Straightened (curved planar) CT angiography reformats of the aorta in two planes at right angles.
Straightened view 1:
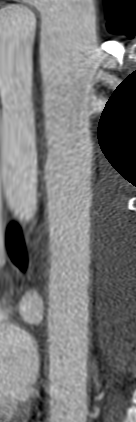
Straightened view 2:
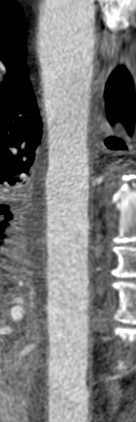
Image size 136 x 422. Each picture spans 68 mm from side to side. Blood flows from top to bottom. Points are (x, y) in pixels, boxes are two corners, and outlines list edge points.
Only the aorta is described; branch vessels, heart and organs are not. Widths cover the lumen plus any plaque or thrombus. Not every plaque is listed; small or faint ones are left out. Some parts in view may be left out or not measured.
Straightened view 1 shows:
Aorta from the ascending part to the descending thoracic part: outline (23, 0) (92, 0) (96, 42) (112, 55) (91, 86) (101, 99) (101, 109) (88, 120) (93, 145) (85, 421) (49, 421) (51, 244) (40, 61) (42, 20) (37, 8)
- finding: no aneurysm, dissection or stenosis
- size: up to about 31 mm wide on this picture
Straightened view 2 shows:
Aorta from the ascending part to the descending thoracic part: (38, 0)-(94, 421)
- finding: single lumen, without aneurysm or stenosis
- size: up to about 28 mm wide on this picture
- non-calcified wall material: (88, 373); (90, 356)
Summary:
No aneurysm, dissection or stenosis here. Atherosclerosis, with non-calcified plaque or thrombus.